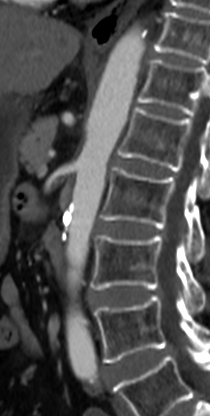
Sagittal CT angiogram reformat of the abdominal aorta.
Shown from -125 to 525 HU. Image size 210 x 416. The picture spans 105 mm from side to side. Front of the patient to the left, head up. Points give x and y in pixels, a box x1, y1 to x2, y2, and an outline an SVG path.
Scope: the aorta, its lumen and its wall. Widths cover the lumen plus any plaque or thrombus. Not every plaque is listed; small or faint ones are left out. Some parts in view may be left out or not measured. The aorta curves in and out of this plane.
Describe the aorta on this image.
Aorta from the diaphragm to the abdominal part: outline M132 28L147 31L142 38L144 47L135 77L137 81L125 123L106 163L80 281L76 286H70L68 272L71 265L67 256V238L62 236L63 215L71 204L78 176L76 168L87 139L86 123L110 53Z
- finding: single lumen, without aneurysm or stenosis
- size: greatest width here about 18 mm
- wall calcification: (x=64, y=236); (x=67, y=219); (x=144, y=33)
Abdominal aorta: x1=67 y1=311 x2=93 y2=369
- finding: no aneurysm, dissection or stenosis
- size: up to about 12 mm wide on this picture